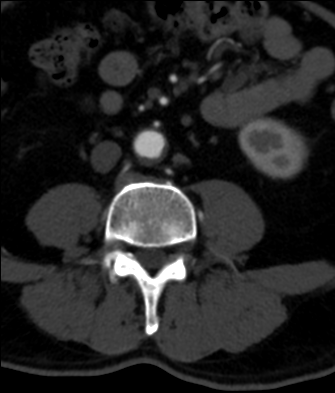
Transverse CT angiogram image through the abdomen.
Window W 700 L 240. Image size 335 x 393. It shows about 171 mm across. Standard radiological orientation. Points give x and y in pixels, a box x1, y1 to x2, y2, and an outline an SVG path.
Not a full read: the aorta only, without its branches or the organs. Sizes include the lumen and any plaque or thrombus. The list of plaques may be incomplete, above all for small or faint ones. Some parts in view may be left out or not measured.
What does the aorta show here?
[{"segment": "abdominal aorta", "location": "outline M143 132H156L163 139V145L156 156L142 155L136 149V140Z", "finding": "single lumen, without aneurysm or stenosis", "size": "diameter about 14 mm"}]